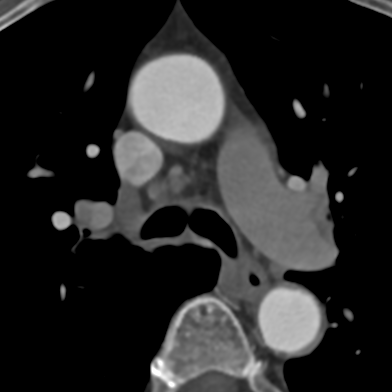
Axial CT angiogram image of the chest.
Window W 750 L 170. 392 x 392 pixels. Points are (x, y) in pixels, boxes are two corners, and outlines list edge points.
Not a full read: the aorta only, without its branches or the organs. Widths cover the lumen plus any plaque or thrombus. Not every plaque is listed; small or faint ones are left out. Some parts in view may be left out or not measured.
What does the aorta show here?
Ascending aorta outline (174, 55) (189, 55) (204, 62) (220, 86) (220, 119) (213, 131) (199, 140) (184, 142) (158, 135) (147, 129) (133, 110) (131, 89) (138, 73) (151, 62): no aneurysm, dissection or stenosis. Patent lumen: near 320 HU.
Descending aorta outline (274, 289) (301, 292) (316, 305) (318, 328) (298, 350) (279, 350) (265, 341) (258, 316) (260, 305): not aneurysmal, dissected or narrowed.